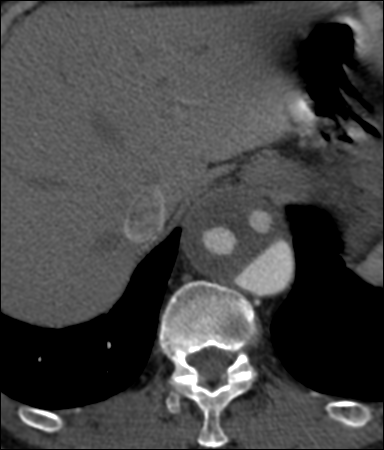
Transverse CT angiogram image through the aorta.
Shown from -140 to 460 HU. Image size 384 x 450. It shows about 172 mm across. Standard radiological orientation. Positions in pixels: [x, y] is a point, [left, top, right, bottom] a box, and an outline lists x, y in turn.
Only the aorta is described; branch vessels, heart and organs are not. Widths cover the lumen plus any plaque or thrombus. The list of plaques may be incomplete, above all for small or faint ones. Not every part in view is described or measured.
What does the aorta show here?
Aorta [188, 189, 291, 293]: dissection, 52 x 42 mm. True lumen: outline [279, 242, 284, 242, 290, 251, 291, 271, 285, 284, 272, 293, 257, 293, 237, 284, 236, 279], on the left posterior side, about 250 HU. False lumen: outline [218, 228, 221, 228, 222, 232, 228, 231, 234, 238, 228, 252, 217, 252, 206, 245, 206, 234], on the right side, about 210 HU. Non-calcified plaque or thrombus: [231, 210], along the right anterior wall, near 30 HU.